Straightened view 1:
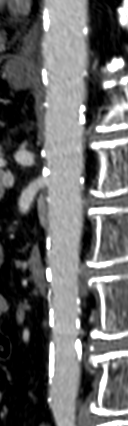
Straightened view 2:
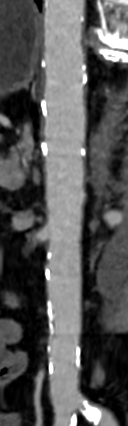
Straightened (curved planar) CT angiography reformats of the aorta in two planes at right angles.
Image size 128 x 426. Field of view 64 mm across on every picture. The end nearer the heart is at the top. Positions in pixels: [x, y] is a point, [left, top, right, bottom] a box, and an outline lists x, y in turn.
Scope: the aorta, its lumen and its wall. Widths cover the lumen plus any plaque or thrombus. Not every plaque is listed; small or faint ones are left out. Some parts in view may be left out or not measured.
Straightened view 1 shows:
Aorta from the diaphragm to the abdominal part [39, 0, 88, 425]: single lumen, without aneurysm or stenosis, greatest width here about 22 mm. Non-calcified wall material: [51, 335]; [78, 334]; [84, 174]. Calcified plaque: [44, 73]; [46, 20]; [51, 321]; [51, 371]; [78, 343]; [82, 119].
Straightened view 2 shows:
Aorta from the diaphragm to the abdominal part [39, 0, 88, 425]: no aneurysm, dissection or stenosis, up to about 22 mm wide on this picture. Calcified plaque: [43, 105]; [44, 147]; [49, 311].
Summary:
No aneurysm, dissection or stenosis here. Atherosclerosis, with calcified plaque and non-calcified plaque or thrombus.